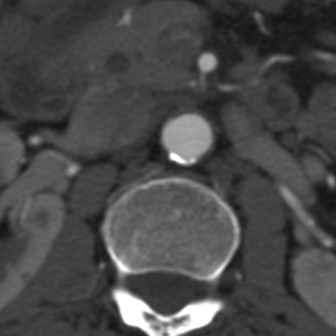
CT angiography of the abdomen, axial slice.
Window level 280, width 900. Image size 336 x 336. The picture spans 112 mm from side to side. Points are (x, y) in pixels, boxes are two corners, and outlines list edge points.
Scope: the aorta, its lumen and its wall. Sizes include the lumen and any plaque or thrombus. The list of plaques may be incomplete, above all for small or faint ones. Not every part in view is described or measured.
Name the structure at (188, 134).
Contrast-filled lumen of the abdominal aorta.
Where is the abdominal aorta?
(164, 114)-(211, 164).
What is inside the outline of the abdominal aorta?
Contrast-filled lumen: about 400 HU. Calcified plaque: (174, 157), on the posterior side.
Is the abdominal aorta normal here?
No aneurysm, dissection or stenosis.
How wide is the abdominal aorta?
About 16 mm across.